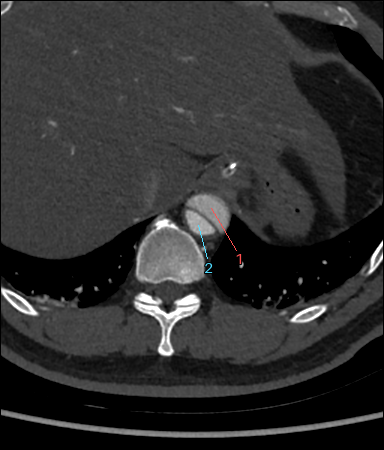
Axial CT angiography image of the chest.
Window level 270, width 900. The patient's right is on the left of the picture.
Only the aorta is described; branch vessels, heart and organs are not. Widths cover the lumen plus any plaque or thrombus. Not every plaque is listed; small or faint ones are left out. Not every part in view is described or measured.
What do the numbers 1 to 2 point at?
1. False lumen of the descending aorta.
2. True lumen of the descending aorta.
Dissection of the descending aorta.